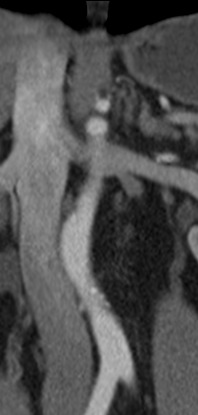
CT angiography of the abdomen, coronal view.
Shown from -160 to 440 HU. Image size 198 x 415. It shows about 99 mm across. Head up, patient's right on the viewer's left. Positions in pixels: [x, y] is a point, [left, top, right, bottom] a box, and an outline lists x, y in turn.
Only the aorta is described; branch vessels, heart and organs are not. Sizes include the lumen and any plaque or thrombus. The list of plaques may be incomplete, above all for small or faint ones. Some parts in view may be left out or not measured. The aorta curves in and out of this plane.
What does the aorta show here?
Abdominal aorta outline [92, 180, 98, 180, 98, 186, 88, 229, 87, 251, 91, 256, 87, 262, 88, 274, 102, 296, 104, 309, 122, 331, 133, 370, 115, 379, 99, 381, 101, 355, 91, 315, 67, 274, 60, 246, 64, 223, 77, 211, 81, 195]: single lumen, without aneurysm or stenosis, greatest width here about 15 mm.